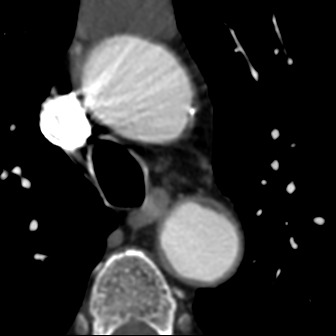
Axial CT angiogram image of the chest.
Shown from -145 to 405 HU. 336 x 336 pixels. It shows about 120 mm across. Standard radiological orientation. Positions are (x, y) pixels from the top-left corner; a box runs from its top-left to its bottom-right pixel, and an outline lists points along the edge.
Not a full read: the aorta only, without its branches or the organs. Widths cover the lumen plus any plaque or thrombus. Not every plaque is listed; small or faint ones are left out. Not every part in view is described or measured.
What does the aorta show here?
Ascending aorta: (83, 37)-(194, 145)
- finding: single lumen, without aneurysm or stenosis
- size: about 34 mm wide, cut at a slant
- contrast-filled lumen: near 280 HU
- wall calcification: (192, 111), along the left wall
Descending thoracic aorta: (156, 195)-(243, 282)
- finding: wider than usual
- size: 32 x 31 mm
- contrast-filled lumen: outline (185, 204) (195, 204) (215, 214) (226, 221) (236, 235) (236, 253) (230, 265) (212, 279) (198, 279) (181, 273) (161, 244) (165, 224)
- non-calcified plaque or thrombus: (164, 259), on the right posterior side; (207, 202), along the anterior wall; (235, 222), on the left side